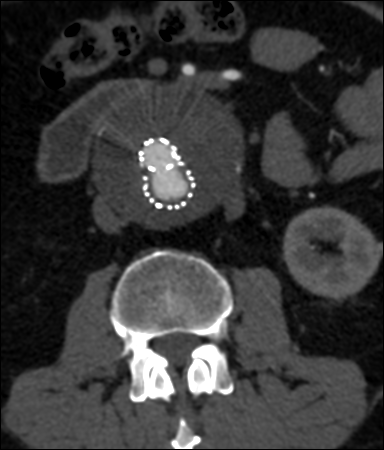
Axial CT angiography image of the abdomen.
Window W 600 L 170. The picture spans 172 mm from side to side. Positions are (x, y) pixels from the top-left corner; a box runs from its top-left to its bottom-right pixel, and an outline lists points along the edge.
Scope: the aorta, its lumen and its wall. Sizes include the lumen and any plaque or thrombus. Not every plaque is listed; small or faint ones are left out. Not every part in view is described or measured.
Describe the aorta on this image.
Abdominal aorta: (98, 83)-(240, 225)
- finding: aneurysmal dilatation
- size: diameter about 65 mm
- patent lumen: (159, 155); (166, 190), on the posterior side
- non-calcified plaque or thrombus: (200, 131), around most of the circumference, about 20 HU
Bright stent struts ring the lumen.